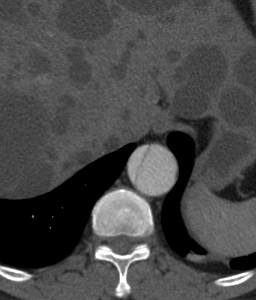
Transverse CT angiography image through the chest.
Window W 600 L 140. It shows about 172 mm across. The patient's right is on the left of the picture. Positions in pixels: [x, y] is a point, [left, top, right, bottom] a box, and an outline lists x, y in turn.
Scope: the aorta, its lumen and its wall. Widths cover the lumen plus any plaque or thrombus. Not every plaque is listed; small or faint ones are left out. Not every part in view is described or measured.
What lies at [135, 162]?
True lumen of the descending thoracic aorta.
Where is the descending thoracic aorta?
Outline [152, 145, 159, 146, 166, 150, 171, 155, 174, 163, 172, 184, 165, 191, 156, 194, 143, 192, 131, 179, 129, 174, 129, 162, 133, 153, 143, 146].
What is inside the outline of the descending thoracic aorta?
True lumen: outline [143, 146, 147, 147, 143, 152, 143, 157, 138, 166, 140, 170, 135, 175, 133, 181, 129, 174, 130, 158, 137, 149], along the right anterior wall, about 220 HU. False lumen: outline [152, 146, 155, 148, 159, 146, 166, 150, 171, 155, 169, 157, 174, 164, 172, 184, 165, 191, 156, 194, 143, 192, 136, 182, 140, 171, 145, 170, 143, 164], about 210 HU.
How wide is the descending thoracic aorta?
About 32 mm across.
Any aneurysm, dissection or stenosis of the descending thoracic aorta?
Dissection, with two lumens.